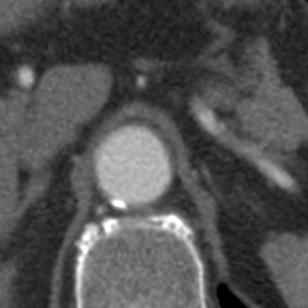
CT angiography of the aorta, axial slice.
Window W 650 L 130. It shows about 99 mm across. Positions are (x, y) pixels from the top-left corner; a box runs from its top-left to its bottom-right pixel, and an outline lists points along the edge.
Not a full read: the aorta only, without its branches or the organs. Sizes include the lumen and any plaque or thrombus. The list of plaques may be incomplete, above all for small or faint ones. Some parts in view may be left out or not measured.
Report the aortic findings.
Aorta: outline (124, 130) (144, 130) (161, 145) (167, 159) (167, 182) (146, 201) (114, 207) (110, 194) (99, 182) (97, 155) (114, 134)
- finding: no aneurysm, dissection or stenosis
- size: about 24 mm across
- lumen: near 260 HU
- wall calcification: (119, 203), along the posterior wall